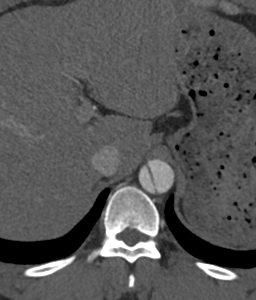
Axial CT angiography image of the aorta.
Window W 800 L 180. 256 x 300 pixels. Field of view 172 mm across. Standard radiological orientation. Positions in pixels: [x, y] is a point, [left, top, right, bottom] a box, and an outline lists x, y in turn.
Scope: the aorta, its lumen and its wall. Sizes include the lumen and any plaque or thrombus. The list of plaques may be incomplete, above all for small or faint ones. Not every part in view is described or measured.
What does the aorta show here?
Aorta [139, 160, 172, 191]: dissection, about 22 mm across. True lumen: outline [143, 167, 147, 169, 149, 174, 152, 183, 152, 191, 147, 190, 139, 179], along the right wall, about 280 HU. False lumen: outline [153, 160, 159, 160, 165, 163, 172, 171, 171, 184, 164, 191, 158, 191, 156, 188, 153, 188, 155, 185, 153, 170, 148, 163], along the left wall, near 270 HU.